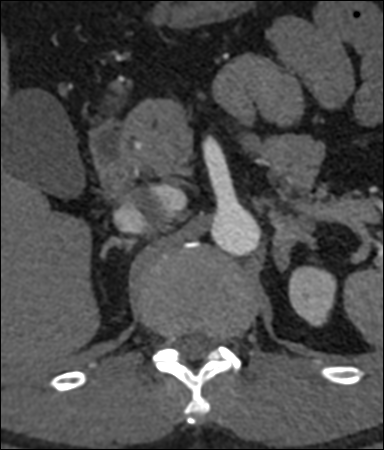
Axial CT angiography image of the aorta.
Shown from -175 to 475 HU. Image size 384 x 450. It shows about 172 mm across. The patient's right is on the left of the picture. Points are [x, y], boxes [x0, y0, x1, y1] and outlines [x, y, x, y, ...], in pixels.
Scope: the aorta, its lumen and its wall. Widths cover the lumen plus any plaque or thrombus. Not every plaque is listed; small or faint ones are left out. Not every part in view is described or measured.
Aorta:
Aorta outline [221, 204, 237, 204, 254, 221, 257, 242, 248, 251, 228, 251, 222, 248, 213, 236, 213, 224]: not aneurysmal, dissected or narrowed, measuring 24 by 19 mm.
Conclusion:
No aneurysm, dissection or stenosis here.